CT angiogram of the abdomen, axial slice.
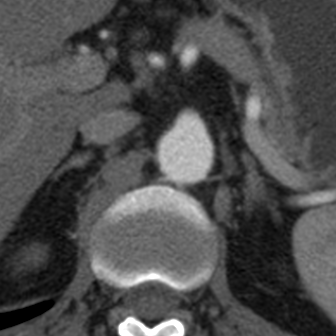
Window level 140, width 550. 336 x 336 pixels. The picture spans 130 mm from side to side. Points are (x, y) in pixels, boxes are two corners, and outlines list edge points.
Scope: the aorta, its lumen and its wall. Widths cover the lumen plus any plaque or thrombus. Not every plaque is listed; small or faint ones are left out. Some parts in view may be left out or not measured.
FINDINGS
Abdominal aorta outline (174, 127) (204, 133) (210, 141) (210, 164) (197, 181) (173, 181) (160, 166) (160, 143): no aneurysm, dissection or stenosis, about 21 mm across. Patent lumen: near 260 HU.
Conclusion:
No aneurysm, dissection or stenosis here.